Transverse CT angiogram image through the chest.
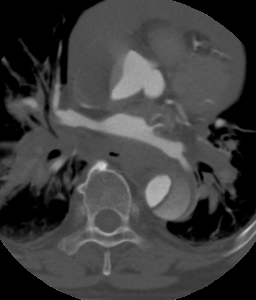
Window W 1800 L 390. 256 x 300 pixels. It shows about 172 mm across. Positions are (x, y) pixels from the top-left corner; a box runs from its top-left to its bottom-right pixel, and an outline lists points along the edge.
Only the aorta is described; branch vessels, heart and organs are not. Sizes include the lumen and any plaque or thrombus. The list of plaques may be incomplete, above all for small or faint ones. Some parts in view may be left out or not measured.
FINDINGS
Ascending aorta outline (107, 31) (119, 32) (128, 36) (136, 43) (143, 56) (156, 66) (164, 81) (164, 88) (160, 95) (149, 98) (140, 93) (130, 103) (124, 104) (117, 112) (111, 112) (101, 107) (86, 106) (78, 100) (75, 95) (71, 77) (73, 62) (81, 47) (88, 39) (98, 33): dissection, with two lumens, about 52 mm wide, cut at a slant. True lumen: (132, 74), along the left wall. False lumen: (93, 70), on the right side, about 30 HU.
Descending thoracic aorta outline (171, 171) (180, 171) (188, 177) (194, 188) (194, 199) (186, 212) (176, 218) (167, 219) (157, 215) (147, 203) (145, 189) (147, 184) (155, 176) (166, 174): dissection, with two lumens, measuring 34 by 32 mm. True lumen: (157, 189), along the right wall. False lumen: (180, 197), along the left wall, near 240 HU.
Conclusion:
Dissection of the ascending aorta and descending thoracic aorta. Stanford type A dissection, since it involves the ascending aorta.